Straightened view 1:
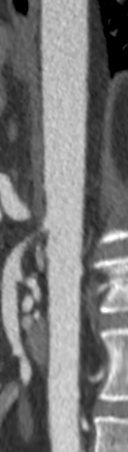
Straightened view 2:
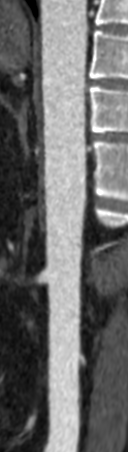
CT angiography: the aorta straightened along its center line, two perpendicular views.
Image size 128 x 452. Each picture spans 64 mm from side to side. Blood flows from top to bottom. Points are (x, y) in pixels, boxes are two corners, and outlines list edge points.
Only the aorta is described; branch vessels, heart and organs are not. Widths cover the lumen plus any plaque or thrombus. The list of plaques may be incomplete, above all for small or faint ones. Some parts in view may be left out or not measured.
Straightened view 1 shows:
Aorta from the descending thoracic part to the abdominal part: (41, 0)-(87, 451)
- finding: unremarkable
- size: up to about 22 mm wide on this picture
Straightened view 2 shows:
Aorta from the descending thoracic part to the abdominal part: (41, 0)-(87, 451)
- finding: normal
- size: greatest width here about 22 mm
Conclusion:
Normal aorta here.